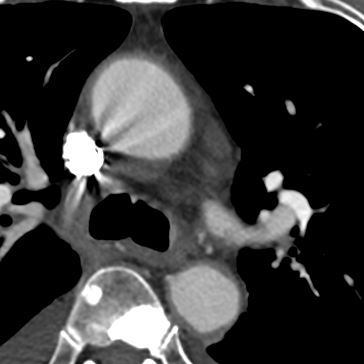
CT angiography of the chest, axial slice.
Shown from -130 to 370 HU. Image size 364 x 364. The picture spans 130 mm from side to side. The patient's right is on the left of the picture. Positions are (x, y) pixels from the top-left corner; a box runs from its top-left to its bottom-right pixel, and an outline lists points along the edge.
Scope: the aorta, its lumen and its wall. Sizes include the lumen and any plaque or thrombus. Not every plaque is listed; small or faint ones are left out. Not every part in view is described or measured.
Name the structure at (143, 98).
Contrast-filled lumen of the ascending aorta.
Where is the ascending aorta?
(93, 58)-(189, 157).
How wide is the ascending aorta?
Measuring 39 by 32 mm.
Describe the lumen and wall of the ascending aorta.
Contrast-filled lumen: about 220 HU.
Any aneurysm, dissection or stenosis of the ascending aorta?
Borderline calibre; not dissected or narrowed.
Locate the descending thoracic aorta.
(172, 267)-(238, 332).
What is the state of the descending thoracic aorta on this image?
No aneurysm, dissection or stenosis.
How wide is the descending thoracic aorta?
25 x 21 mm.
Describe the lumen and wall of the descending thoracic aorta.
Contrast-filled lumen: about 210 HU.